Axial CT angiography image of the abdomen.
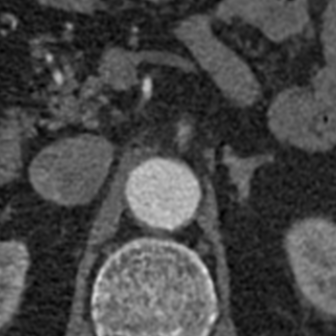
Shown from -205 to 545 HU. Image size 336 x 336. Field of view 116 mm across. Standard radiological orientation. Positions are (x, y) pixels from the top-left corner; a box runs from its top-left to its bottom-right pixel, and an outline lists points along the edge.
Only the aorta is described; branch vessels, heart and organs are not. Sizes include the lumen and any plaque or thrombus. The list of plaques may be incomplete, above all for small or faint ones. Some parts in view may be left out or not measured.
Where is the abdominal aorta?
(127, 159)-(198, 228).
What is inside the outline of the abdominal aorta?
Contrast-filled lumen: near 300 HU.
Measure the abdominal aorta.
25 x 23 mm.
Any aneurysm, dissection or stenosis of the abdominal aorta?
No aneurysm, dissection or stenosis.